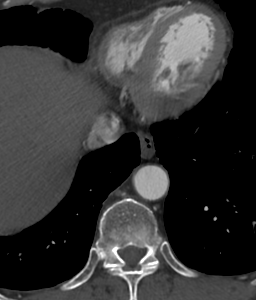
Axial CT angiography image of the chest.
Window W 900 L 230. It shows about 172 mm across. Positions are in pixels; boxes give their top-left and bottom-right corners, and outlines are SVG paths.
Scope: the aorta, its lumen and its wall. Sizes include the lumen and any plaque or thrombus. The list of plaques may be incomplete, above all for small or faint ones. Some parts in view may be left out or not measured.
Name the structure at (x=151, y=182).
Lumen of the descending aorta.
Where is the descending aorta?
x1=135 y1=166 x2=167 y2=198.
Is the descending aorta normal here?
Normal.
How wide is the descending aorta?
22 x 22 mm.
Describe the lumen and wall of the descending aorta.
Lumen: about 360 HU.